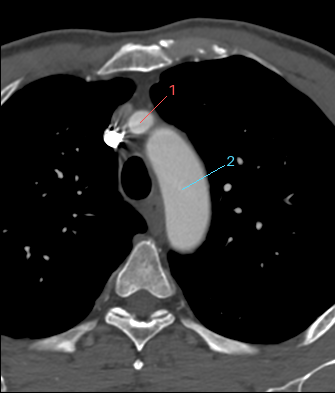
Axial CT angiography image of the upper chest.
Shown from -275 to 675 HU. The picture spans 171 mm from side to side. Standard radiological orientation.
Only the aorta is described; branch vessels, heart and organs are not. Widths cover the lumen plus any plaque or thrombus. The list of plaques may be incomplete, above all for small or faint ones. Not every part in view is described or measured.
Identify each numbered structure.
1. Branch artery.
2. Patent lumen of the aortic arch.
In the parts described, normal aorta here.